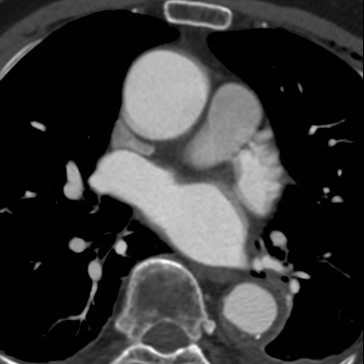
Transverse CT angiogram image through the chest.
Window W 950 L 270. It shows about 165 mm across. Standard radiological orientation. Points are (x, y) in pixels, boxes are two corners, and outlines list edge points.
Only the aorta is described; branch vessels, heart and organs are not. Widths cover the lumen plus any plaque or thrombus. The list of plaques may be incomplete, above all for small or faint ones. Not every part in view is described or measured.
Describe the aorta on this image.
Ascending aorta: outline (154, 51) (176, 52) (190, 59) (203, 71) (207, 80) (206, 100) (202, 110) (196, 120) (175, 137) (145, 137) (127, 124) (124, 118) (124, 89) (130, 70) (143, 55)
- finding: mildly dilated
- size: diameter about 40 mm
Descending thoracic aorta: outline (249, 277) (262, 279) (273, 285) (282, 297) (285, 308) (283, 321) (277, 331) (265, 340) (255, 343) (238, 340) (229, 334) (220, 320) (219, 313) (220, 300) (226, 289) (238, 280)
- finding: not aneurysmal, dissected or narrowed
- size: about 30 mm across
- patent lumen: (251, 308), about 420 HU
- non-calcified wall material: (238, 333), along the right posterior wall; (280, 305), on the left side